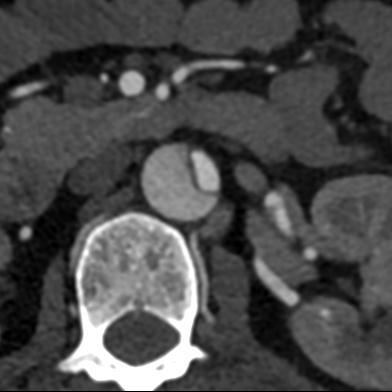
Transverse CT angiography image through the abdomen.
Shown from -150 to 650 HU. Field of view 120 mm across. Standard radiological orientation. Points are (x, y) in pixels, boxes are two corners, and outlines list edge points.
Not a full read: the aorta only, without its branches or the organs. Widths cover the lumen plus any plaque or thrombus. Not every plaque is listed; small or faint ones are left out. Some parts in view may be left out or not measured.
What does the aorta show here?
Abdominal aorta (141, 146)-(219, 220): dissection, measuring 24 by 22 mm. True lumen: (205, 168), along the left anterior wall. False lumen: outline (164, 146) (183, 146) (191, 184) (197, 190) (201, 184) (206, 188) (204, 208) (192, 220) (177, 220) (157, 211) (143, 190) (146, 162) (155, 150), about 290 HU.